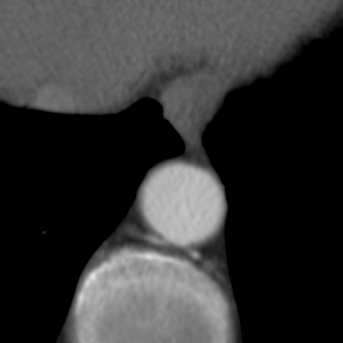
CT angiogram of the aorta, axial slice.
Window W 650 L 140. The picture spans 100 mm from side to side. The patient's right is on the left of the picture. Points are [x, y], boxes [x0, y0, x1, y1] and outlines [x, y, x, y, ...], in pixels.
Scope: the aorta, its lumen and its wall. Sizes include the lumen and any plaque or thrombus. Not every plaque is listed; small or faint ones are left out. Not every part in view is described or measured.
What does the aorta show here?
Aorta outline [167, 165, 197, 167, 218, 184, 223, 196, 218, 226, 197, 242, 166, 242, 145, 218, 143, 186]: not aneurysmal, dissected or narrowed, diameter about 24 mm. Patent lumen: near 280 HU.